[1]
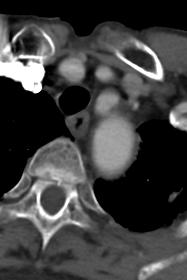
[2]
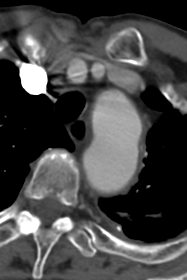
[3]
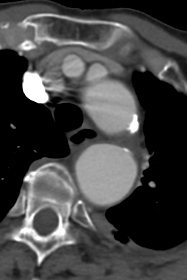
CT angiography of the aorta, axial stack going downward.
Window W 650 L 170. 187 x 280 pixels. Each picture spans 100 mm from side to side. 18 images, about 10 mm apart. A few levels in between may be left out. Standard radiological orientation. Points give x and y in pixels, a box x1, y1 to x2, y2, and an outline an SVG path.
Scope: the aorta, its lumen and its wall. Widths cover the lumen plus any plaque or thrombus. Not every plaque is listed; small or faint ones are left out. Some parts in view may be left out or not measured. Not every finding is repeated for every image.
Image 2. Aortic arch x1=80 y1=90 x2=146 y2=193: not aneurysmal, dissected or narrowed, cut lengthwise, about 31 mm wide. Non-calcified plaque or thrombus: (x=131, y=181); (x=143, y=126).
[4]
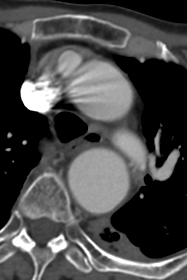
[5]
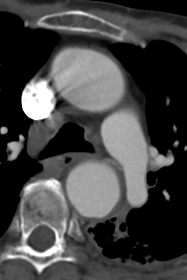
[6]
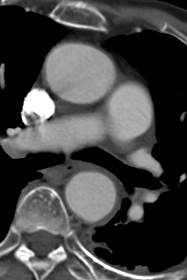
Image 5. Ascending aorta x1=50 y1=49 x2=123 y2=111: no aneurysm, dissection or stenosis, about 31 mm wide, cut at a slant. Descending aorta x1=67 y1=160 x2=122 y2=218: wider than usual, about 31 mm across.
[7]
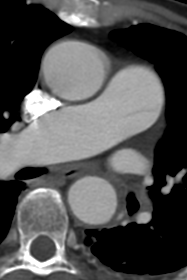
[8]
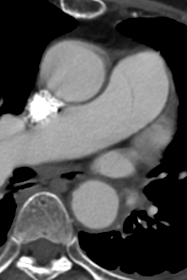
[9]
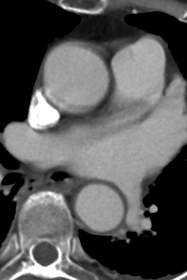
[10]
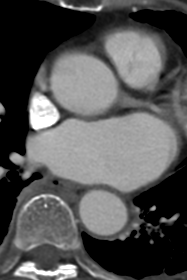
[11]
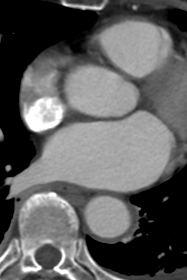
Image 9. Descending aorta x1=74 y1=184 x2=123 y2=232: not aneurysmal, dissected or narrowed, about 27 mm across. Non-calcified plaque or thrombus: (x=81, y=222), on the right posterior side.
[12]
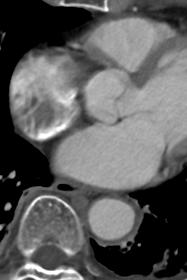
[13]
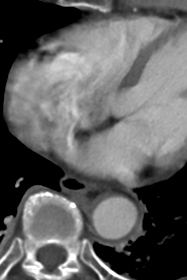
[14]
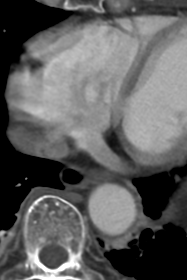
Image 14. Aorta x1=89 y1=184 x2=136 y2=234: single lumen, without aneurysm or stenosis, diameter about 27 mm.
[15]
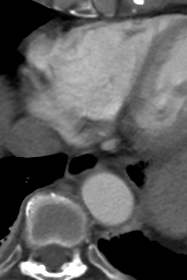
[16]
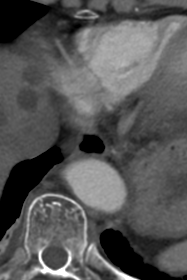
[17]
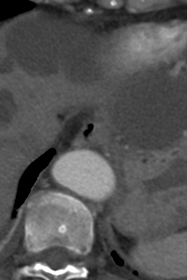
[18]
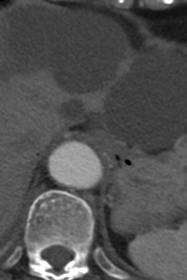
Image 17. Aorta x1=53 y1=150 x2=114 y2=200: no aneurysm, dissection or stenosis, about 25 mm wide, cut at a slant.
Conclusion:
Mild dilatation of the descending aorta, seen from images 4 to 5. Borderline calibre of the ascending aorta, seen on image 6. No dissection or stenosis on these images. Atherosclerosis, with calcified plaque and non-calcified plaque or thrombus.